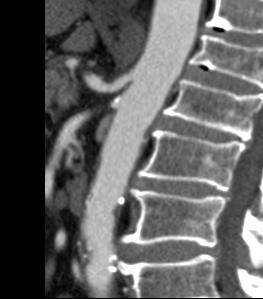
CT angiogram of the abdomen, sagittal view.
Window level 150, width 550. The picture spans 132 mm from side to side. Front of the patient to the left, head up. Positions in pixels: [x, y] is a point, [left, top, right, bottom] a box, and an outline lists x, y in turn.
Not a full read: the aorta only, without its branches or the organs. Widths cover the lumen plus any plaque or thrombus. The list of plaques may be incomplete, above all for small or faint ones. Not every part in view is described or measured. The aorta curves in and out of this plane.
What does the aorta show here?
Aorta from the descending thoracic part to the abdominal part: outline [157, 0, 205, 0, 205, 10, 172, 96, 146, 130, 147, 140, 128, 177, 115, 224, 116, 297, 93, 297, 82, 280, 79, 213, 103, 139, 118, 110, 113, 106, 115, 99, 128, 89, 126, 79, 145, 51]
- finding: no aneurysm, dissection or stenosis
- size: greatest width here about 22 mm
- non-calcified plaque or thrombus: outline [83, 203, 86, 205, 87, 212, 82, 223, 82, 230, 86, 238, 86, 248, 91, 252, 85, 276, 81, 272, 77, 246, 79, 243, 79, 213]; outline [85, 278, 92, 287, 95, 287, 98, 297, 93, 297, 88, 292, 83, 280]; outline [114, 276, 118, 281, 117, 294, 115, 297, 106, 297, 106, 287]
- calcified plaque: [113, 269]; [117, 100]; [121, 200]